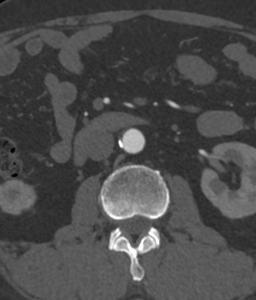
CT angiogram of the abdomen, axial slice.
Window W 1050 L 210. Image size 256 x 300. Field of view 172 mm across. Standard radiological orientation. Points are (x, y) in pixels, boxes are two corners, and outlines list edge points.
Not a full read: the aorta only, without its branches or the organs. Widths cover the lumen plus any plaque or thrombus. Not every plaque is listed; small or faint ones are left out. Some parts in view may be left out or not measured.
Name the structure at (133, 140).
Lumen of the abdominal aorta.
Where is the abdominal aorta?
(119, 129)-(144, 152).
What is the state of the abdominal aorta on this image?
Single lumen, without aneurysm or stenosis.
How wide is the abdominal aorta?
17 x 16 mm.
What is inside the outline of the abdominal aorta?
Lumen: near 450 HU. Calcified plaque: (121, 144), on the right side.